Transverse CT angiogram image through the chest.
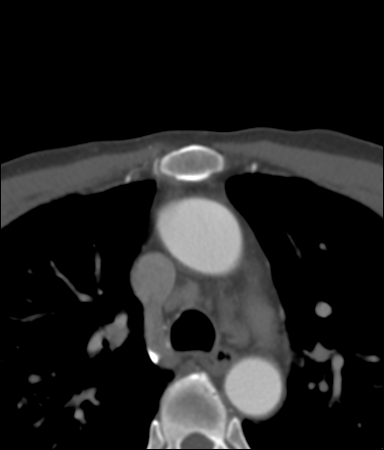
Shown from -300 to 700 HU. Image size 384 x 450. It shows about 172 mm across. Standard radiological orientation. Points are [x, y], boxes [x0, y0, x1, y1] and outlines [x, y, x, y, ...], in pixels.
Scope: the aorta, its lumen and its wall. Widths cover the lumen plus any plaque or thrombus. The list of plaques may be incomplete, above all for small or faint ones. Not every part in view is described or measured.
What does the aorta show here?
Ascending aorta outline [188, 198, 215, 201, 233, 215, 240, 232, 240, 253, 234, 266, 227, 272, 201, 272, 183, 264, 162, 240, 158, 229, 159, 213, 171, 203]: not aneurysmal, dissected or narrowed, short axis about 31 mm (oblique cut). Contrast-filled lumen: near 410 HU.
Descending aorta outline [249, 357, 266, 360, 279, 373, 279, 400, 267, 413, 243, 413, 225, 393, 225, 378, 228, 372, 236, 363]: no aneurysm, dissection or stenosis, measuring 26 by 25 mm. Contrast-filled lumen: near 410 HU.